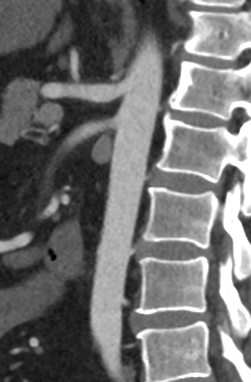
CT angiogram of the abdomen, sagittal view.
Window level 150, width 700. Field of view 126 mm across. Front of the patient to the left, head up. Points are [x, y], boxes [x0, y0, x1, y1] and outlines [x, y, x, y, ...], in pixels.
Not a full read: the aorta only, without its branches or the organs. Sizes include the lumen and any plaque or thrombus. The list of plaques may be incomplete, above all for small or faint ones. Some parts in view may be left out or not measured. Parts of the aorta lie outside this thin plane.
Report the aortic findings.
Aorta from the diaphragm to the abdominal part outline [149, 42, 154, 42, 159, 54, 158, 107, 145, 156, 130, 253, 124, 269, 119, 340, 99, 342, 92, 326, 93, 288, 111, 193, 112, 158, 117, 136, 114, 119, 125, 99, 123, 94, 114, 92, 114, 86, 127, 78]: normal, greatest width here about 18 mm.